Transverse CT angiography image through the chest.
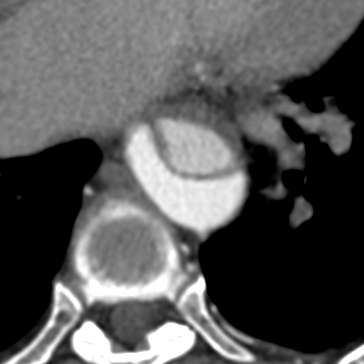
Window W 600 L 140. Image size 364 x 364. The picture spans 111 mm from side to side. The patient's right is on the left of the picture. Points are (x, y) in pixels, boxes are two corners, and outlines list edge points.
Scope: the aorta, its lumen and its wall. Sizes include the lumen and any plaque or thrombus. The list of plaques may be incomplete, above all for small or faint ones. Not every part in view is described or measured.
FINDINGS
Descending aorta outline (177, 107) (208, 111) (228, 129) (237, 149) (237, 165) (243, 173) (241, 202) (226, 222) (208, 231) (194, 231) (164, 216) (139, 187) (126, 160) (128, 129) (135, 122) (149, 122): dissection, with two lumens, short axis about 32 mm (oblique cut). True lumen: outline (159, 118) (180, 118) (210, 129) (235, 156) (235, 168) (216, 176) (175, 174) (162, 156) (165, 142) (157, 130), on the anterior side, near 280 HU. False lumen: (199, 203), on the posterior side, near 380 HU. Non-calcified wall material: (158, 138), on the right anterior side; (199, 117), on the anterior side.
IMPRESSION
Dissection of the descending aorta.